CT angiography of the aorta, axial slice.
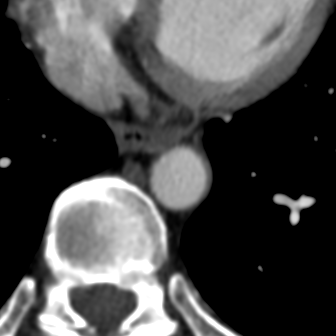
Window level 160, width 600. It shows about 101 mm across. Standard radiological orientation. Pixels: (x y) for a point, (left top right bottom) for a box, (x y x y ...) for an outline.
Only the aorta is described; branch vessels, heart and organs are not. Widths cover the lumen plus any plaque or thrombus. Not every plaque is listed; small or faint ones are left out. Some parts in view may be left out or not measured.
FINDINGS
Aorta (153 149 203 206): normal, measuring 18 by 15 mm. Patent lumen: about 260 HU.
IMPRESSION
Normal aorta here.